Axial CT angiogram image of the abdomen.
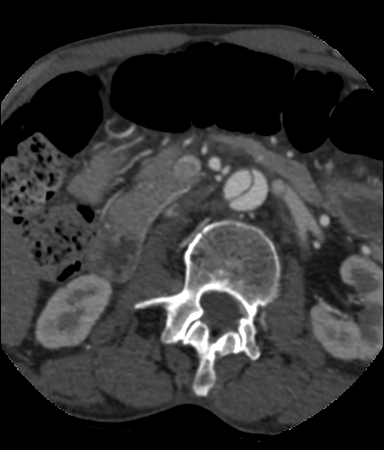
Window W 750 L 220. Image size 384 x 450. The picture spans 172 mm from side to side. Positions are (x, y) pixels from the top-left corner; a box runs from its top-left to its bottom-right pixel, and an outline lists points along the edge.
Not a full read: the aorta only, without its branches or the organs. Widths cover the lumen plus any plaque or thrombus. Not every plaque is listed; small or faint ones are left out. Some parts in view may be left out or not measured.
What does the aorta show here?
[{"segment": "abdominal aorta", "location": "outline (239, 171) (257, 171) (266, 183) (264, 199) (251, 209) (236, 209) (225, 197) (227, 181)", "finding": "dissected, with a true and a false lumen", "size": "about 18 mm across", "true lumen": "outline (239, 171) (248, 173) (248, 188) (239, 195) (226, 198) (227, 181), along the right anterior wall, about 330 HU", "false lumen": "outline (253, 171) (263, 176) (266, 194) (261, 202) (251, 209) (236, 209) (231, 201) (251, 189) (254, 184), on the left posterior side, about 330 HU"}]